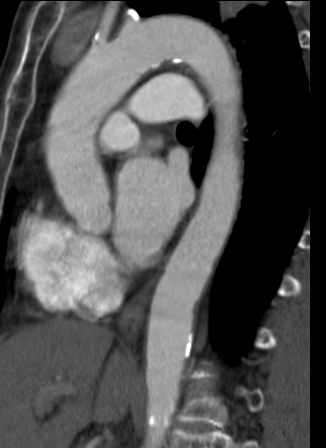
CT angiogram, oblique sagittal view along the aortic arch.
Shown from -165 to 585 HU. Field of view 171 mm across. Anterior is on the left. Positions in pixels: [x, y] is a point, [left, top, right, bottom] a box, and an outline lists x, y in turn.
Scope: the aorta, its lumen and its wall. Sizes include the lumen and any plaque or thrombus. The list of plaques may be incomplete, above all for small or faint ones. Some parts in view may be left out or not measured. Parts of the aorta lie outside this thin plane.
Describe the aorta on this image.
Aorta from the ascending part to the descending thoracic part [46, 14, 238, 447]: single lumen, without aneurysm or stenosis, only partly in this plane. Calcified plaque: [136, 16]; [151, 419]; [176, 60]; [188, 346].